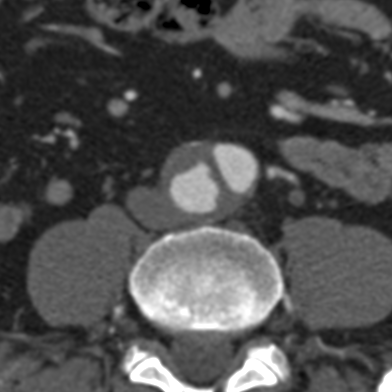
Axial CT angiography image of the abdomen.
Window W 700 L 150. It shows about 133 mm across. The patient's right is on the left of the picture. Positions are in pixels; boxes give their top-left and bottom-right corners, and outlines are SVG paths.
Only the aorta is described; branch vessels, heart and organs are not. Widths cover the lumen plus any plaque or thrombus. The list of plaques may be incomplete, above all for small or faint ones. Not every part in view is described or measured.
Findings:
Abdominal aorta outline M191 143L234 146L246 152L253 161L249 185L237 203L219 217L196 219L186 215L175 206L165 187L169 161L178 150Z: aneurysm with dissection, 30 x 26 mm. True lumen: (x=237, y=166), on the left anterior side. False lumen: outline M200 165L206 167V177L215 186L213 205L205 211L186 209L173 197L172 191L177 176Z, on the right posterior side, about 290 HU. Non-calcified plaque or thrombus: (x=189, y=160), near 50 HU.
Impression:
Aneurysm with dissection of the abdominal aorta.